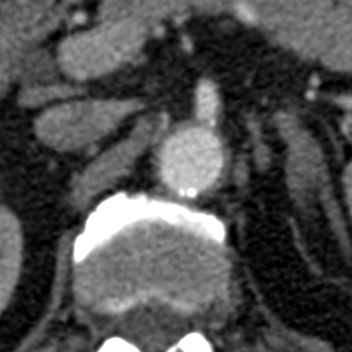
Axial CT angiography image of the aorta.
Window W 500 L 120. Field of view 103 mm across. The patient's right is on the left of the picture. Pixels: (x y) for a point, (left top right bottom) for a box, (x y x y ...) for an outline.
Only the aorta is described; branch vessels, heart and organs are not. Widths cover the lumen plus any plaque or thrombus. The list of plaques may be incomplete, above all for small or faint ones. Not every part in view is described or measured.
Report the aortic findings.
Aorta (150 119 229 198): single lumen, without aneurysm or stenosis, 24 x 23 mm. Lumen: outline (197 125 213 130 218 137 223 154 220 175 204 191 189 187 173 193 159 174 164 139), about 240 HU. Non-calcified wall material: outline (180 119 197 119 198 123 163 139 158 154 160 170 154 176 150 168 152 142 167 125), on the right anterior side.